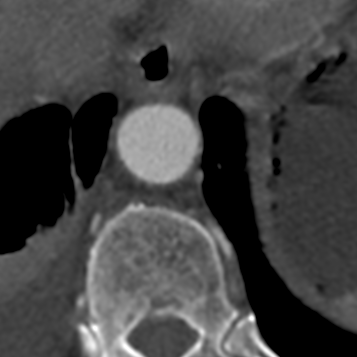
Transverse CT angiogram image through the aorta.
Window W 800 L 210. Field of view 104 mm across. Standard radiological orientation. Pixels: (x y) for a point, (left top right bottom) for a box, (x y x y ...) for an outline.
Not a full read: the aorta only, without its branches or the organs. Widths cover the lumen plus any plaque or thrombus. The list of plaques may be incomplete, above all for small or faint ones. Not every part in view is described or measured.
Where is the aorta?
Outline (144 108 177 110 191 124 193 152 186 166 170 180 144 178 123 157 123 126).
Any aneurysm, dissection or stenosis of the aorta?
Not aneurysmal, dissected or narrowed.
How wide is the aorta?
Diameter about 22 mm.
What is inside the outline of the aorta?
Lumen: near 330 HU.